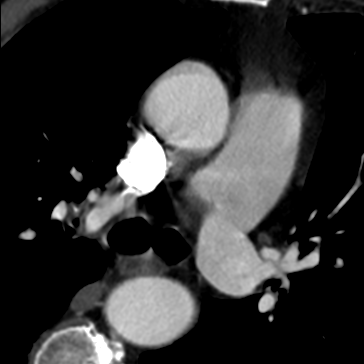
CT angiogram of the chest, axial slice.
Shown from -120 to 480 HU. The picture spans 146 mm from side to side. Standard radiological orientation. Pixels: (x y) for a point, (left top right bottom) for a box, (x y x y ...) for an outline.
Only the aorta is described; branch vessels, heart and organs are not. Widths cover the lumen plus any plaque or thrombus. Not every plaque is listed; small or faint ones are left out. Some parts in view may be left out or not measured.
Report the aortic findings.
Ascending aorta: (145 62 228 151)
- finding: no aneurysm, dissection or stenosis
- size: about 34 mm across
Descending aorta: (105 276 193 345)
- finding: single lumen, without aneurysm or stenosis
- size: about 28 mm wide, cut at a slant